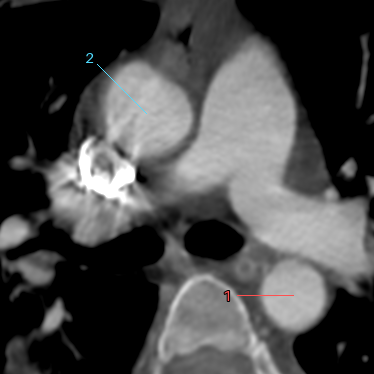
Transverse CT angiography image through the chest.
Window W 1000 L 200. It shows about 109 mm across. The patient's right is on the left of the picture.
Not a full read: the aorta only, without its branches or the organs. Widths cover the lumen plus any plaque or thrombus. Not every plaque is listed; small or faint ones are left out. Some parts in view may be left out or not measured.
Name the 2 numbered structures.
1. Contrast-filled lumen of the descending thoracic aorta.
2. Contrast-filled lumen of the ascending aorta.
Normal aorta here.